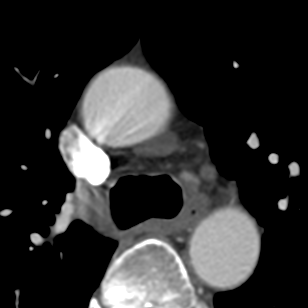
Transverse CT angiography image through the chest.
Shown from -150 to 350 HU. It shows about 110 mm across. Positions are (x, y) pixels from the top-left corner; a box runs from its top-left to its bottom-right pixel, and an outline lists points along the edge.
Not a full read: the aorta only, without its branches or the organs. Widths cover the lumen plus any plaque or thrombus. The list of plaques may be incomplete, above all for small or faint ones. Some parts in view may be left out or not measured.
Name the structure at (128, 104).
Lumen of the ascending aorta.
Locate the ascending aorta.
(84, 67)-(167, 145).
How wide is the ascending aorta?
Diameter about 29 mm.
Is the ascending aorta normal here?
Single lumen, without aneurysm or stenosis.
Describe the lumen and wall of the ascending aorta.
Lumen: about 210 HU.
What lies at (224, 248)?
Lumen of the descending aorta.
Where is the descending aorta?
(191, 211)-(257, 285).
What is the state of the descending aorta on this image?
No aneurysm, dissection or stenosis.
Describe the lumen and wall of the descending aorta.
Lumen: near 200 HU.
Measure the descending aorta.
Measuring 27 by 24 mm.